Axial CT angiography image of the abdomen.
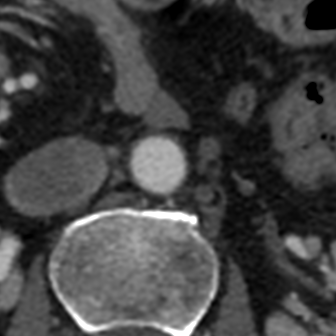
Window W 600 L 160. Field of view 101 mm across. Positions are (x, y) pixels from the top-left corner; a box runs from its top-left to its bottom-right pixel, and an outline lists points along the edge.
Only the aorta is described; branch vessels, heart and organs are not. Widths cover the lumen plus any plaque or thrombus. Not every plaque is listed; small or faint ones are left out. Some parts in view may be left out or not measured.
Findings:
Abdominal aorta (135, 140)-(183, 191): not aneurysmal, dissected or narrowed, measuring 16 by 15 mm.
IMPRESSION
No aneurysm, dissection or stenosis here.